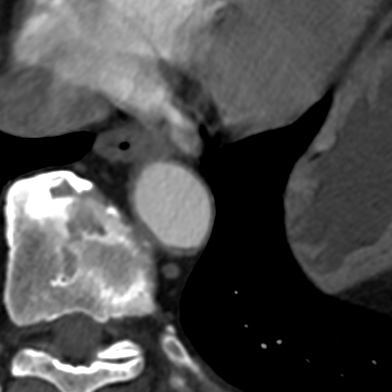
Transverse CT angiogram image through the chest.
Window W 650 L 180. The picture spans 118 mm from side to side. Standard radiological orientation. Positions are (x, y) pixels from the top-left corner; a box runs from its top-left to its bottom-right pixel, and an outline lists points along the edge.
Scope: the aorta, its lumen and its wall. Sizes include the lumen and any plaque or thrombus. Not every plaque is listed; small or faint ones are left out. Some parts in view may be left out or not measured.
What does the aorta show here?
Descending thoracic aorta: outline (146, 161) (176, 163) (205, 188) (214, 223) (207, 241) (195, 253) (169, 253) (159, 248) (144, 233) (130, 208) (128, 179)
- finding: no aneurysm, dissection or stenosis
- size: short axis about 23 mm (oblique cut)
- contrast-filled lumen: about 280 HU